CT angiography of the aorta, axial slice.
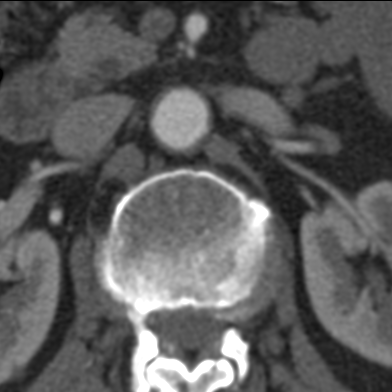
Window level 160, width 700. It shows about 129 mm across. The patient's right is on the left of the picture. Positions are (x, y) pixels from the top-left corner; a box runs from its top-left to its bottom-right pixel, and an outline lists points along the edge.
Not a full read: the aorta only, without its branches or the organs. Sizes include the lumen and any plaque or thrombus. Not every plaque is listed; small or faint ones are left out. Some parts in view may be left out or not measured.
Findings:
Aorta outline (176, 86) (200, 92) (212, 113) (206, 139) (185, 152) (162, 146) (150, 125) (150, 112) (156, 98): not aneurysmal, dissected or narrowed, 22 x 21 mm. Patent lumen: (181, 119).
IMPRESSION
No aneurysm, dissection or stenosis here.